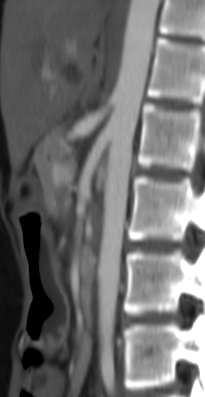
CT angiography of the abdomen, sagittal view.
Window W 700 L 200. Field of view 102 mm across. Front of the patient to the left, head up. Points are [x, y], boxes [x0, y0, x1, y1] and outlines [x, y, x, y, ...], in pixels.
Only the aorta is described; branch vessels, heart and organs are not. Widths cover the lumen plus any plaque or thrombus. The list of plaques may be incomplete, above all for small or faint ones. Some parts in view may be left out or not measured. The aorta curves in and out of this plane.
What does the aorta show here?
Aorta from the descending thoracic part to the abdominal part outline [132, 0, 159, 0, 155, 9, 151, 46, 130, 143, 118, 281, 109, 335, 111, 352, 103, 353, 102, 285, 99, 269, 112, 144, 101, 134, 104, 133, 115, 110, 110, 100, 117, 88, 123, 65, 125, 37]: single lumen, without aneurysm or stenosis, greatest width here about 13 mm.